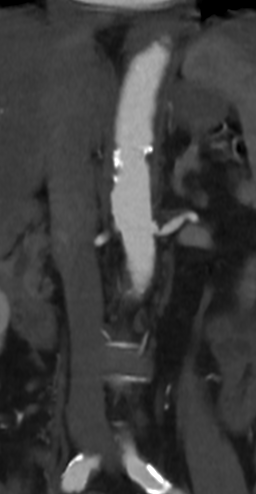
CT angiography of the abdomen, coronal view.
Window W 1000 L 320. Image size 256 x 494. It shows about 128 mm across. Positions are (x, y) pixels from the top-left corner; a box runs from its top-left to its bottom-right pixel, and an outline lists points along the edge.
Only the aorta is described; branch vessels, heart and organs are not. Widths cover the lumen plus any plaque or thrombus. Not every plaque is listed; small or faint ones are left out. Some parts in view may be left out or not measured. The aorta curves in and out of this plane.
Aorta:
Aorta from the diaphragm to the abdominal part outline (152, 45) (161, 45) (166, 52) (150, 117) (153, 148) (146, 158) (150, 212) (157, 227) (152, 236) (153, 259) (148, 279) (142, 289) (135, 289) (134, 282) (128, 279) (130, 267) (125, 245) (114, 224) (112, 191) (115, 171) (112, 158) (119, 104) (133, 57) (149, 50): single lumen, without aneurysm or stenosis, greatest width here about 20 mm. Calcified plaque: (116, 179); (117, 161); (150, 149).
Conclusion:
No aneurysm, dissection or stenosis here. Aortic wall calcification.